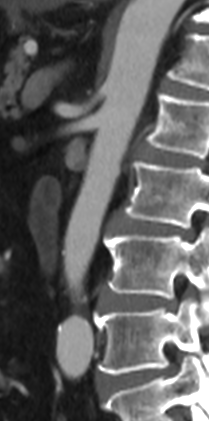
CT angiogram of the abdomen, sagittal view.
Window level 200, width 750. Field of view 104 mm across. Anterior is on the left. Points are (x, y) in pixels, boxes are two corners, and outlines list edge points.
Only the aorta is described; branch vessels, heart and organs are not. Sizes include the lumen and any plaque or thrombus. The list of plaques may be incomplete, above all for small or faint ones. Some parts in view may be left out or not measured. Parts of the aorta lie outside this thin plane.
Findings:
Aorta from the descending thoracic part to the abdominal part outline (137, 0) (183, 0) (158, 43) (146, 92) (118, 161) (118, 172) (100, 216) (95, 242) (77, 286) (71, 286) (64, 256) (69, 226) (99, 134) (97, 118) (107, 100) (104, 88) (113, 62) (117, 34) (124, 13): no aneurysm, dissection or stenosis, greatest width here about 22 mm.
Abdominal aorta (57, 318)-(92, 375): single lumen, without aneurysm or stenosis, up to about 17 mm wide on this picture. Calcified plaque: (60, 328).
Conclusion:
No aneurysm, dissection or stenosis here. Atherosclerosis, with aortic wall calcification.